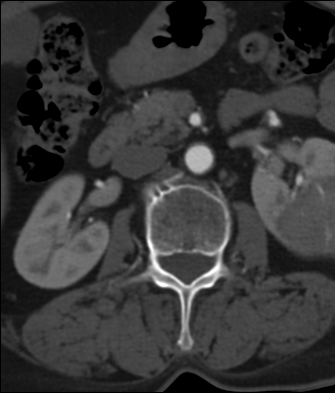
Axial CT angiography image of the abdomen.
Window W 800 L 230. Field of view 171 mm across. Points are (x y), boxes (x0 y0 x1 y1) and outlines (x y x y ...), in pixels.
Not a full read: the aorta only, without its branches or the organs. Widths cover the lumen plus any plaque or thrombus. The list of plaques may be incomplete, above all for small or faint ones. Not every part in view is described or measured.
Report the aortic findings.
Abdominal aorta: outline (194 145 204 145 213 156 211 164 202 172 194 172 186 164 186 152)
- finding: no aneurysm, dissection or stenosis
- size: measuring 14 by 14 mm
- lumen: about 400 HU